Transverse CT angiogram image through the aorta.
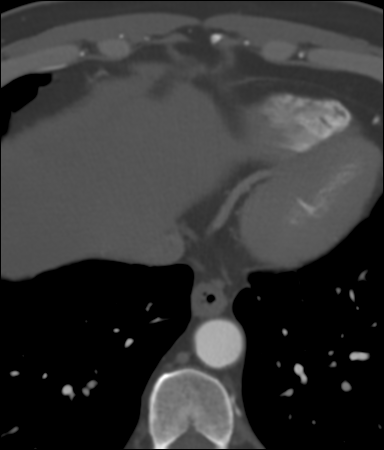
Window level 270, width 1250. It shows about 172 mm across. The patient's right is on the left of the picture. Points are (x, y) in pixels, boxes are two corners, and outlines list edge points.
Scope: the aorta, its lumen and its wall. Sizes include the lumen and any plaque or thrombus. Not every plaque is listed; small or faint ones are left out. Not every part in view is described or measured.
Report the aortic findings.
Aorta: outline (208, 320) (231, 321) (240, 331) (242, 351) (230, 365) (221, 368) (208, 366) (195, 351) (195, 332)
- finding: not aneurysmal, dissected or narrowed
- size: about 22 mm across
- lumen: about 490 HU